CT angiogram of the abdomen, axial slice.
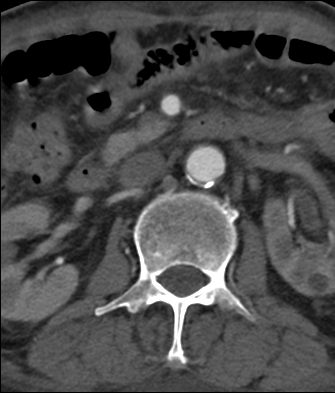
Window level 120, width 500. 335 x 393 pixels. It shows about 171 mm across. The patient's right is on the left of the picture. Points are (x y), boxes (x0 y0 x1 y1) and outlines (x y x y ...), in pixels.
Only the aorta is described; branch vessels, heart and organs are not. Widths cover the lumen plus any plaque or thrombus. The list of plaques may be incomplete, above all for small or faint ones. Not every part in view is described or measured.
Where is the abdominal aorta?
Outline (200 145 215 148 223 157 222 177 209 188 201 188 192 184 185 177 183 169 185 156).
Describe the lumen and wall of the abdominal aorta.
Lumen: outline (199 147 215 148 223 157 224 167 223 172 213 180 197 183 187 173 186 165 187 159), near 230 HU. Wall calcification: (209 184), along the posterior wall.
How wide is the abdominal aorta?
22 x 22 mm.
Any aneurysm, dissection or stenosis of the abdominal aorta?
Not aneurysmal, dissected or narrowed.